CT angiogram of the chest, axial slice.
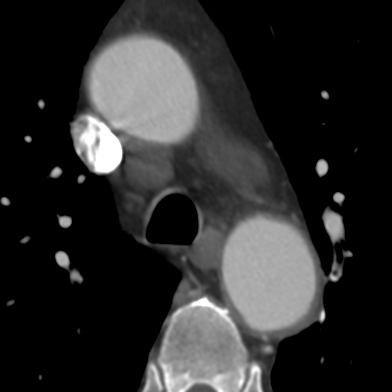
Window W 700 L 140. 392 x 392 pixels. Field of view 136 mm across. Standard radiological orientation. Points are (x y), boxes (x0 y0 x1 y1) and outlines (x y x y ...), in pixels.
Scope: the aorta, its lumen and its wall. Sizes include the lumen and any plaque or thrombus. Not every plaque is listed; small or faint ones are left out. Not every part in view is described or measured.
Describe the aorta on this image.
Ascending aorta outline (128 37 148 37 171 46 193 76 197 116 193 128 175 142 153 142 128 134 120 128 113 128 97 111 89 85 91 66 103 50): borderline calibre; not dissected or narrowed, about 37 mm across. Contrast-filled lumen: near 260 HU.
Descending thoracic aorta outline (255 216 285 222 295 228 303 238 315 268 318 284 315 309 298 328 280 335 267 335 249 328 230 307 223 289 225 244 241 222): mildly dilated, short axis about 33 mm (oblique cut).